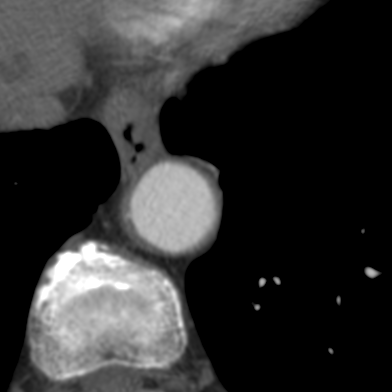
CT angiography of the chest, axial slice.
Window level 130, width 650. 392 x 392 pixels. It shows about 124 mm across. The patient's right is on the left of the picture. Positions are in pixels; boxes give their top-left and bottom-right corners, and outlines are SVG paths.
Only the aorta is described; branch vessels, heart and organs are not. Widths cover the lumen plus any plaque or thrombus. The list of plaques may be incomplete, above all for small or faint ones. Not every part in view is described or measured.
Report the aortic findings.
Descending aorta: x1=120 y1=161 x2=219 y2=254
- finding: no aneurysm, dissection or stenosis
- size: diameter about 30 mm
- patent lumen: outline M160 164H176L193 170L206 183L212 198L210 226L195 243L183 249H165L148 241L131 217V200L139 183Z, near 270 HU
- non-calcified wall material: (x=125, y=206), on the right side, near 50 HU